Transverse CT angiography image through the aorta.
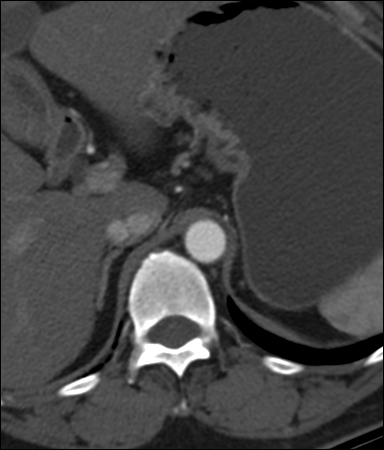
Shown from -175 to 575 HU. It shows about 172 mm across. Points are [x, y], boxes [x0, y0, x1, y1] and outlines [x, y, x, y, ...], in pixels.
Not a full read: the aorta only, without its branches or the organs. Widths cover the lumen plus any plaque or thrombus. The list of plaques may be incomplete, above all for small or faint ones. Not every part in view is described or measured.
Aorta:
Aorta [186, 222, 224, 260]: normal, about 18 mm across.
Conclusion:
Normal aorta here.